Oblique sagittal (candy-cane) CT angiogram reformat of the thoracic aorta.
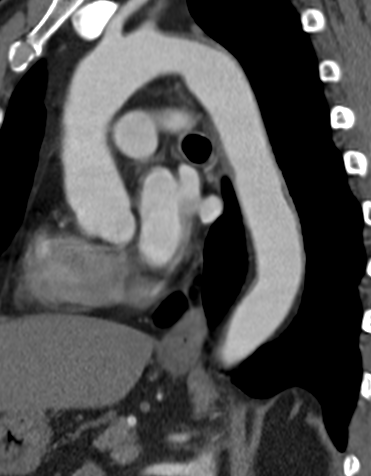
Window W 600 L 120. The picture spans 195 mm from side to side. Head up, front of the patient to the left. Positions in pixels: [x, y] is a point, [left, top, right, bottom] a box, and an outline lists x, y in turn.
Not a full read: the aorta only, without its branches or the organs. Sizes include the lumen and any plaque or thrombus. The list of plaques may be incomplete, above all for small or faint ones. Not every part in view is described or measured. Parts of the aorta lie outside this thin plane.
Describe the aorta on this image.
Aorta from the ascending part to the descending thoracic part [63, 33, 303, 363]: single lumen, without aneurysm or stenosis, up to about 30 mm wide on this picture. Non-calcified plaque or thrombus: outline [185, 35, 196, 37, 202, 41, 209, 40, 212, 45, 205, 46, 201, 42, 188, 41, 184, 38]; [231, 167].